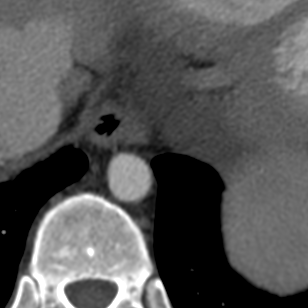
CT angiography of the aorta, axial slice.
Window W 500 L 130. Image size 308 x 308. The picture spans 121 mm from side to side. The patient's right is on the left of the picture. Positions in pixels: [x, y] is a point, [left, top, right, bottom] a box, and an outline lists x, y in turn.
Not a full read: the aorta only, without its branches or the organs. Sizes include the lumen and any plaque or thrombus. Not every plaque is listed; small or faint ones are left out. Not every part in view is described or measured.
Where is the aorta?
[110, 155, 149, 200].
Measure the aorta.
18 x 16 mm.
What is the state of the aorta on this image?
Normal.
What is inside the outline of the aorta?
Patent lumen: near 200 HU.